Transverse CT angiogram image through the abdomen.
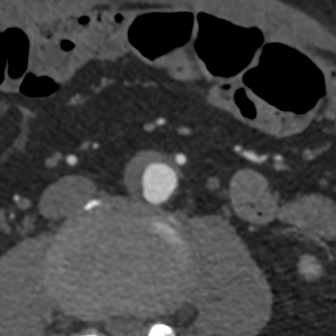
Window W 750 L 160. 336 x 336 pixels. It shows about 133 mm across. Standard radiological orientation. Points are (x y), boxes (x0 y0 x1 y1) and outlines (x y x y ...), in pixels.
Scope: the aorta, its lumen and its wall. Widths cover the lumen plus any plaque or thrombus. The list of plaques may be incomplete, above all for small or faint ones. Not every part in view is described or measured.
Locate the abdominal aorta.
(127 150 178 202).
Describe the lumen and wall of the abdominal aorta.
Patent lumen: outline (150 164 164 164 175 173 173 190 165 200 159 202 151 202 144 195 144 172), along the left posterior wall. Non-calcified plaque or thrombus: (136 174), along the right anterior wall.
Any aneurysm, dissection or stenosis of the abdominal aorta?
No aneurysm, dissection or stenosis.
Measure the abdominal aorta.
Measuring 21 by 20 mm.